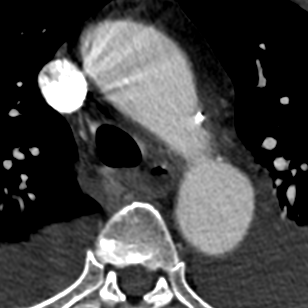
Axial CT angiography image of the upper chest.
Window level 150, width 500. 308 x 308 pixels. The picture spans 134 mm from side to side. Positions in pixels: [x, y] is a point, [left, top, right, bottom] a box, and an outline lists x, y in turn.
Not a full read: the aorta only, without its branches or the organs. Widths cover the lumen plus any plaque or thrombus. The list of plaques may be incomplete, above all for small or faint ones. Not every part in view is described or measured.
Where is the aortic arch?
Outline [104, 21, 151, 25, 186, 58, 197, 105, 203, 112, 203, 128, 209, 133, 209, 146, 218, 158, 248, 179, 254, 194, 246, 234, 229, 251, 207, 254, 184, 237, 176, 208, 187, 161, 122, 112, 91, 78, 85, 77, 82, 49, 90, 30].
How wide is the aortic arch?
Seen along its length, about 37 mm in width.
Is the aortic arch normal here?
Mild dilatation; no dissection or stenosis.
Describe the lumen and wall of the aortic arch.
Contrast-filled lumen: near 240 HU. Wall calcification: [199, 116].